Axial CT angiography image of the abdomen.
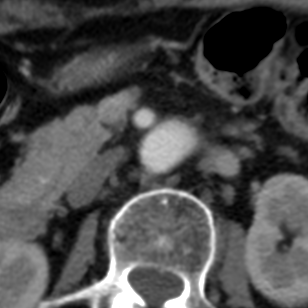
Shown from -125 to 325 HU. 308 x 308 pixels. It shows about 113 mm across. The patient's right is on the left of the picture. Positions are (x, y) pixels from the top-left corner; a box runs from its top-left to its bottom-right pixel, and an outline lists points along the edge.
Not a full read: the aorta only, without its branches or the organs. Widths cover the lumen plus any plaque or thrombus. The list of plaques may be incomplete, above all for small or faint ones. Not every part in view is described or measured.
Aorta:
Abdominal aorta (143, 124)-(191, 170): no aneurysm, dissection or stenosis, about 14 mm wide, cut at a slant. Contrast-filled lumen: near 210 HU.
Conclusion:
No aneurysm, dissection or stenosis here.